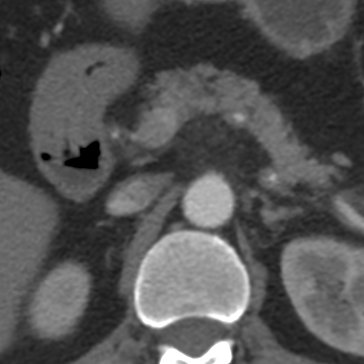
CT angiography of the abdomen, axial slice.
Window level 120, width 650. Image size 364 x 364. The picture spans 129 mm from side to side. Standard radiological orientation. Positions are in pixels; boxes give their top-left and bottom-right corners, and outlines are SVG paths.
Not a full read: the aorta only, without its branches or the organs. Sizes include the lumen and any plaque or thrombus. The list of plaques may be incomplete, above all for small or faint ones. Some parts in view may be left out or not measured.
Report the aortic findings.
Abdominal aorta outline M203 178L222 182L232 195V209L215 226L197 224L186 215L187 192Z: single lumen, without aneurysm or stenosis, 18 x 17 mm. Contrast-filled lumen: about 240 HU.